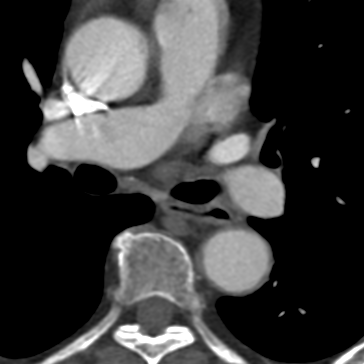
CT angiogram of the chest, axial slice.
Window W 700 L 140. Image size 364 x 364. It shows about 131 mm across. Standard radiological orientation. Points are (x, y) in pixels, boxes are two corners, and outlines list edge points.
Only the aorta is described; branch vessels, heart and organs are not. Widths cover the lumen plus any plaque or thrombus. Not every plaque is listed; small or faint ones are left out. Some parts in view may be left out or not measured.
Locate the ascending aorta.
Outline (100, 18) (114, 18) (132, 25) (147, 44) (144, 79) (123, 98) (84, 95) (65, 67) (66, 46) (74, 33) (89, 21).
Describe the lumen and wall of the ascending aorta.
Contrast-filled lumen: near 310 HU.
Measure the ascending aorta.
About 30 mm across.
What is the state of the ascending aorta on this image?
Single lumen, without aneurysm or stenosis.
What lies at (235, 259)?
Contrast-filled lumen of the descending thoracic aorta.
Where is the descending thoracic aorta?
Outline (226, 230) (254, 233) (266, 246) (268, 254) (268, 269) (251, 288) (240, 292) (215, 288) (206, 280) (200, 267) (200, 256) (206, 243).
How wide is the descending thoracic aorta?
Diameter about 24 mm.
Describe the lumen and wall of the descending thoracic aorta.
Contrast-filled lumen: about 260 HU.
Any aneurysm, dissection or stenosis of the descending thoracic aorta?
No aneurysm, dissection or stenosis.